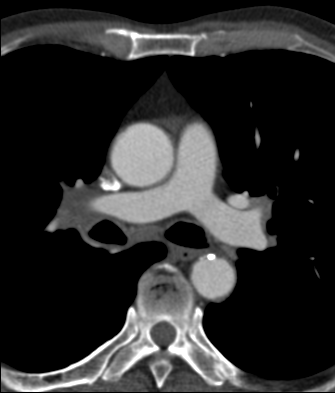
Transverse CT angiogram image through the chest.
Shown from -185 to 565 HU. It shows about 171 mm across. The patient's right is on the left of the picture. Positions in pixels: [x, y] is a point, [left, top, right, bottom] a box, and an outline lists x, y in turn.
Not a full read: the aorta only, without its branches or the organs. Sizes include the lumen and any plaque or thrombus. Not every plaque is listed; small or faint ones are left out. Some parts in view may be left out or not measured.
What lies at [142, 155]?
Lumen of the ascending aorta.
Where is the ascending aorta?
[111, 123, 173, 185].
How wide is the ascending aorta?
Diameter about 32 mm.
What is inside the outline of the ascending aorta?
Lumen: near 350 HU.
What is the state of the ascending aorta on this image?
Not aneurysmal, dissected or narrowed.
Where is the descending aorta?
[191, 252, 233, 298].
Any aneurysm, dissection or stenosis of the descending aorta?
No aneurysm, dissection or stenosis.
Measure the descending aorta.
About 23 mm across.
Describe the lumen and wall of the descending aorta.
Lumen: near 320 HU. Non-calcified wall material: [220, 255], on the left anterior side, near 50 HU. Calcified plaque: [211, 256], on the anterior side.